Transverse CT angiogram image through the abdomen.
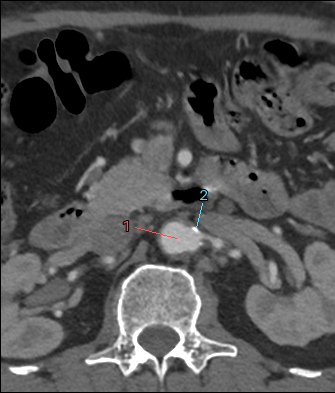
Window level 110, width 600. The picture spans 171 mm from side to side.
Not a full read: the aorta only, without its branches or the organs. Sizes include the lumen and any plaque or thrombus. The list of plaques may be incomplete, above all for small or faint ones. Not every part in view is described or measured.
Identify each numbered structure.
1. Lumen of the abdominal aorta.
2. Calcified plaque in the abdominal aorta.
No aneurysm, dissection or stenosis here. Atherosclerosis, with calcified plaque.